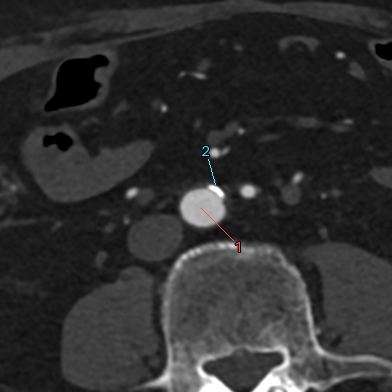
Transverse CT angiogram image through the abdomen.
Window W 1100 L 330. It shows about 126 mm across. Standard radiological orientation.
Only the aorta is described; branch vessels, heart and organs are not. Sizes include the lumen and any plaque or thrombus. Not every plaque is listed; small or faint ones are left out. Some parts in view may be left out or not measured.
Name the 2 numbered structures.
1. Patent lumen of the abdominal aorta.
2. Wall calcification in the abdominal aorta.
No aneurysm, dissection or stenosis here. Atherosclerosis, with calcified plaque.